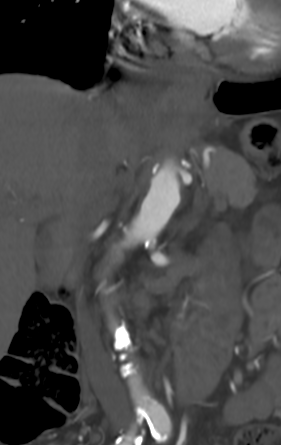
Coronal CT angiography reformat of the abdominal aorta.
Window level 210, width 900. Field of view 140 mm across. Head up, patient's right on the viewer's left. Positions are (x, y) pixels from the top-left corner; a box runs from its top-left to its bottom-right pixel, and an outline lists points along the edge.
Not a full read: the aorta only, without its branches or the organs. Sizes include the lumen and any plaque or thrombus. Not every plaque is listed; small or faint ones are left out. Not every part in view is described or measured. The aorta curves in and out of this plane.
Aorta:
Abdominal aorta outline (155, 166) (160, 166) (162, 169) (173, 169) (177, 182) (178, 200) (165, 222) (154, 234) (155, 240) (152, 243) (145, 243) (142, 238) (130, 238) (130, 234) (140, 216) (144, 200) (151, 190) (155, 177): no aneurysm, dissection or stenosis, up to about 14 mm wide on this picture. Wall calcification: (147, 243).
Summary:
No aneurysm, dissection or stenosis here. Atherosclerosis, with calcified plaque.